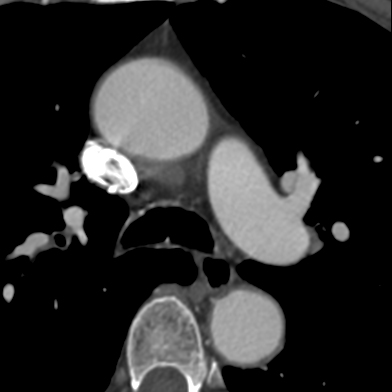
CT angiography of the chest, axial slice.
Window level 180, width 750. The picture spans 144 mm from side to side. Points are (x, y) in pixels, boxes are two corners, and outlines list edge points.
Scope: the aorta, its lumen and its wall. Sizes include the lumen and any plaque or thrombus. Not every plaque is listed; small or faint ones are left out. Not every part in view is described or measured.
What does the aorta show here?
[{"segment": "ascending aorta", "location": "(94, 59)-(208, 162)", "finding": "mild dilatation", "size": "43 x 38 mm", "lumen": "near 290 HU"},
{"segment": "descending thoracic aorta", "location": "(211, 290)-(281, 363)", "finding": "no aneurysm, dissection or stenosis", "size": "diameter about 27 mm"}]